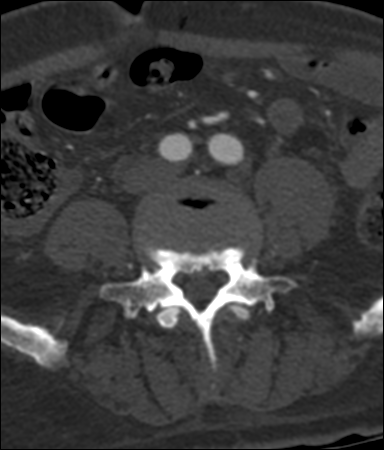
Axial CT angiography image of the lower abdomen.
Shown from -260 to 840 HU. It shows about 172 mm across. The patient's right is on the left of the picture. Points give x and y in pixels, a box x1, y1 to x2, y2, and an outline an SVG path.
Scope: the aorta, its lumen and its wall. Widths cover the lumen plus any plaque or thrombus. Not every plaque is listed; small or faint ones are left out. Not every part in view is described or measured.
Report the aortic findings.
Right iliac artery (x=177, y=147): no dissection or stenosis seen.
Left iliac artery (x=219, y=147): no dissection or stenosis seen.